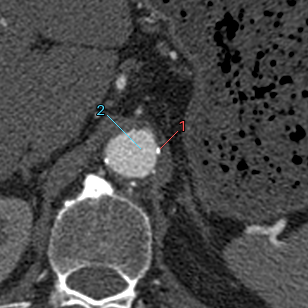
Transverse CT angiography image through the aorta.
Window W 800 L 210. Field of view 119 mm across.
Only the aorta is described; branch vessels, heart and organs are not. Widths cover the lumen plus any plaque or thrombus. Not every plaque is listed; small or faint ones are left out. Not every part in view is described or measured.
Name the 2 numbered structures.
1. Calcified plaque in the aorta.
2. Lumen of the aorta.
No aneurysm, dissection or stenosis here. Aortic wall calcification.